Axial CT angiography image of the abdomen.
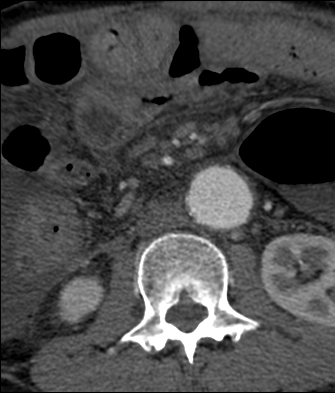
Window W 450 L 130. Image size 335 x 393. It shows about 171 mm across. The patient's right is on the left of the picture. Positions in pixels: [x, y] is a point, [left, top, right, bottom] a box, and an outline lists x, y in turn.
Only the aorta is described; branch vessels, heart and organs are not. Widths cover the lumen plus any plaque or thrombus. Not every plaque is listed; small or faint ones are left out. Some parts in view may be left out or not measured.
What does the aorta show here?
Abdominal aorta [185, 162, 254, 231]: aneurysm, about 35 mm across.